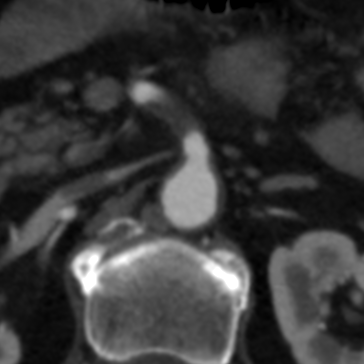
Axial CT angiography image of the aorta.
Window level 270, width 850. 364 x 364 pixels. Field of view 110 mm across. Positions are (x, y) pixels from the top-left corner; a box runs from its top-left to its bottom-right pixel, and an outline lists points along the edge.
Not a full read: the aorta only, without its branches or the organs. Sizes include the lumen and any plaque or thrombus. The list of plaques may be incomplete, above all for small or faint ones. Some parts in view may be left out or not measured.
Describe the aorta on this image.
Aorta (163, 162)-(215, 229): no aneurysm, dissection or stenosis, about 16 mm wide, cut at a slant.